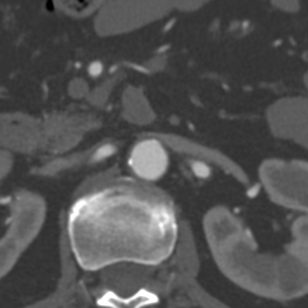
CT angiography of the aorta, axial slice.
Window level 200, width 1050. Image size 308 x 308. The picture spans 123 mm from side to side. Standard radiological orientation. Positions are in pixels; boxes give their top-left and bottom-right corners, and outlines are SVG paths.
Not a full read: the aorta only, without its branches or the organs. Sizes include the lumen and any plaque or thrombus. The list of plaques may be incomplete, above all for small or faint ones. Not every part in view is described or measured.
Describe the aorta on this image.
Aorta: outline M137 139H155L169 151L166 172L158 182L141 179L125 168V155Z
- finding: no aneurysm, dissection or stenosis
- size: about 18 mm across
- contrast-filled lumen: (x=149, y=160)
- wall calcification: (x=130, y=162), on the right side